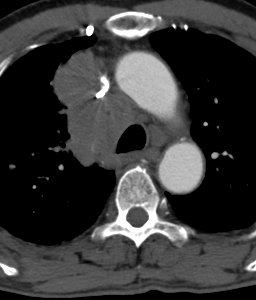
Axial CT angiography image of the chest.
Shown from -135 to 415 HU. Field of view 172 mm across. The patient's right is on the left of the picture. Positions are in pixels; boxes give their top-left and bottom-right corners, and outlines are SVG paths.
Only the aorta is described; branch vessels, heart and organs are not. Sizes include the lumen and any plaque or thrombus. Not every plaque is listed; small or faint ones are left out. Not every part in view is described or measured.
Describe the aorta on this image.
Ascending aorta: x1=116 y1=52 x2=176 y2=117
- finding: no aneurysm, dissection or stenosis
- size: short axis about 32 mm (oblique cut)
- patent lumen: near 260 HU
Descending thoracic aorta: x1=156 y1=136 x2=204 y2=194
- finding: wider than usual
- size: about 32 mm wide, cut at a slant
- patent lumen: about 260 HU